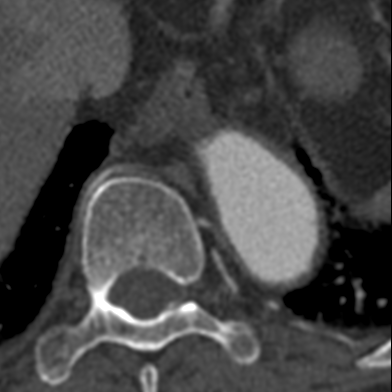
Transverse CT angiogram image through the chest.
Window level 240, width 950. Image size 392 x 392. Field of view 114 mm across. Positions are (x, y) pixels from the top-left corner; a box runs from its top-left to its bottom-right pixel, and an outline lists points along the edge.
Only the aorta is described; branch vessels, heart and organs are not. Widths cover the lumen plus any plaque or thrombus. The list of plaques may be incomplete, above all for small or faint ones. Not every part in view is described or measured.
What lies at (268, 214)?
Patent lumen of the descending thoracic aorta.
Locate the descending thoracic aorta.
Outline (213, 120) (243, 122) (271, 138) (317, 191) (324, 217) (324, 250) (303, 280) (293, 285) (264, 285) (245, 270) (224, 243) (192, 155) (194, 137).
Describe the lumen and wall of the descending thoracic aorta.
Patent lumen: near 370 HU. Non-calcified plaque or thrombus: outline (213, 120) (232, 120) (253, 127) (271, 138) (285, 152) (285, 158) (277, 158) (260, 140) (232, 128) (220, 128) (200, 144) (194, 144) (199, 129), near 30 HU.
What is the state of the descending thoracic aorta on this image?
No aneurysm, dissection or stenosis.
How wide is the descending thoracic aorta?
Seen along its length, about 30 mm in width.